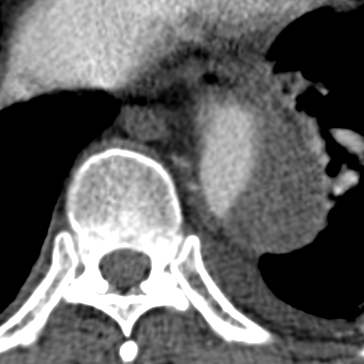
Transverse CT angiogram image through the chest.
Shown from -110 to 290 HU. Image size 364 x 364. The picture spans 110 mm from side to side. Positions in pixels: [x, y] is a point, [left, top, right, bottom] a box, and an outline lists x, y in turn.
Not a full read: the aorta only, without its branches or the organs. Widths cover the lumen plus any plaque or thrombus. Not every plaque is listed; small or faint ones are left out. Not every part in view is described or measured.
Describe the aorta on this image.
Descending aorta: [203, 105, 328, 248]
- finding: dissected, with a true and a false lumen
- size: 46 x 35 mm
- true lumen: outline [230, 107, 245, 114, 249, 122, 251, 165, 242, 181, 244, 185, 235, 194, 229, 194, 228, 206, 218, 214, 205, 192, 209, 183, 203, 179, 203, 159, 207, 137, 216, 137, 213, 131, 216, 115], along the right anterior wall
- false lumen: [285, 196], on the left posterior side, near 40 HU